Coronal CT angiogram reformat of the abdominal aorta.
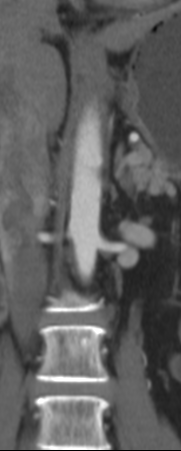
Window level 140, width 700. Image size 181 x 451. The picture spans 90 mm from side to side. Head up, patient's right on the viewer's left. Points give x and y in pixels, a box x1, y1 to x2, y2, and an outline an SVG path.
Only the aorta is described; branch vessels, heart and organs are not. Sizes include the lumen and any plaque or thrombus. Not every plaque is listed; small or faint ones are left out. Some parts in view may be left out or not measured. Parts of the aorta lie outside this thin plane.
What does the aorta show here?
Abdominal aorta x1=68 y1=114 x2=104 y2=275: normal, cut off-center by this plane.